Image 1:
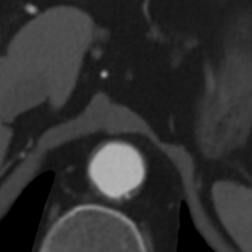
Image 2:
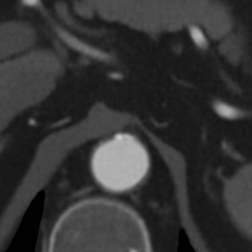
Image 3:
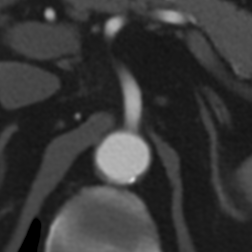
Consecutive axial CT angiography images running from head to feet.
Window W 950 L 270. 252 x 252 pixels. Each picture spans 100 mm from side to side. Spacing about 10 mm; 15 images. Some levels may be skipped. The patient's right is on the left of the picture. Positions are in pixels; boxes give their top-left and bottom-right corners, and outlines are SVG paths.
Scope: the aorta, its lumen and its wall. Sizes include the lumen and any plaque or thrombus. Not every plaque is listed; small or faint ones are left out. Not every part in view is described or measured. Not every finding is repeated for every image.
Image 1. Aorta outline M108 142L131 145L142 158L144 177L130 197H105L92 185L89 157L98 147Z: not aneurysmal, dissected or narrowed, about 23 mm across.
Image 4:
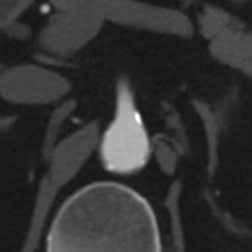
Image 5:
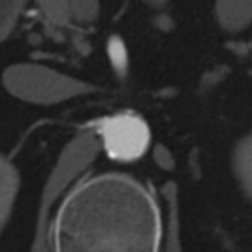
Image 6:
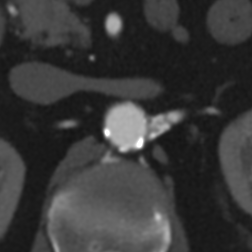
Image 4. Aorta outline M131 117L140 118L144 124L150 147L149 159L140 170L109 171L102 159V138L114 120Z: not aneurysmal, dissected or narrowed, measuring 23 by 20 mm. Calcified plaque: (x=137, y=117), along the left anterior wall.
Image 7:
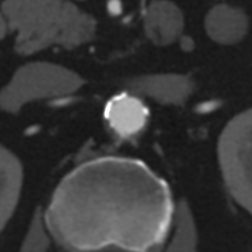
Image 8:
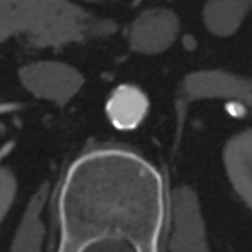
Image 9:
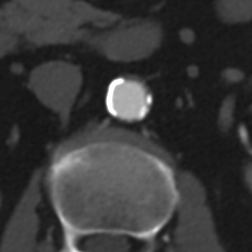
Image 9. Abdominal aorta outline M124 75L140 76L149 85V112L142 119L125 121L107 110V87Z: single lumen, without aneurysm or stenosis, measuring 19 by 18 mm. Patent lumen: (x=130, y=97). Non-calcified wall material: (x=139, y=79), along the left anterior wall. Calcified plaque: (x=109, y=102), along the right wall; (x=142, y=113), on the left posterior side; (x=149, y=99), along the left wall.
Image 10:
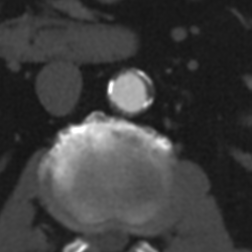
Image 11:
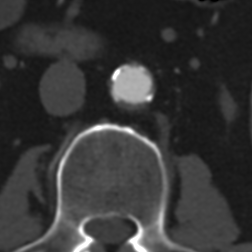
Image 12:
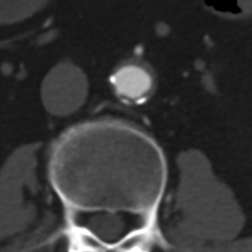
Image 12. Abdominal aorta outline M125 61H138L154 75V88L142 104L123 101L111 84V75Z: no aneurysm, dissection or stenosis, measuring 18 by 17 mm. Patent lumen: (x=133, y=82). Calcified plaque: (x=113, y=79), along the right wall; (x=141, y=100), on the left posterior side.
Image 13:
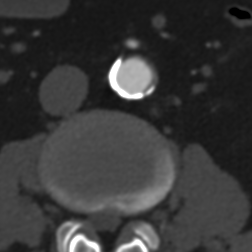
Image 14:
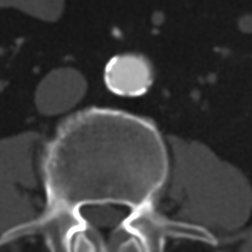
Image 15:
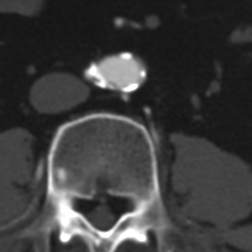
Image 15. Abdominal aorta outline M118 53H130L145 69L144 80L132 92L98 87L85 76V70L94 61Z: no aneurysm, dissection or stenosis, about 15 mm wide, cut at a slant. Patent lumen: (x=116, y=70). Calcified plaque: (x=93, y=70), along the right wall; (x=127, y=56), along the left anterior wall; (x=133, y=87), along the left posterior wall.
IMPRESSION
No aneurysm, dissection or stenosis on these images. Atherosclerosis, with calcified plaque and non-calcified plaque or thrombus.